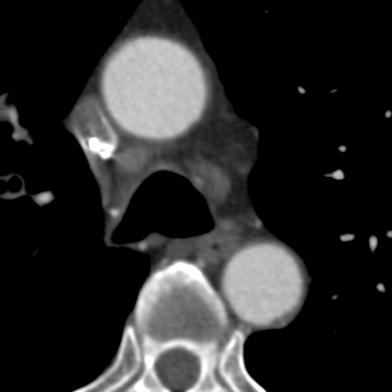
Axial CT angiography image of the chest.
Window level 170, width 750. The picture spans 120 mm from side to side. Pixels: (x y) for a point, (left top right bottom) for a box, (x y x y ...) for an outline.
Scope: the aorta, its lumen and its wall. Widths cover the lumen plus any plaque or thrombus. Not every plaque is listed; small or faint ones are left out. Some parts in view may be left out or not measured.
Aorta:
Ascending aorta (102 37 204 137): single lumen, without aneurysm or stenosis, diameter about 32 mm.
Descending thoracic aorta (223 245 301 323): no aneurysm, dissection or stenosis, diameter about 25 mm.
Conclusion:
No aneurysm, dissection or stenosis here.